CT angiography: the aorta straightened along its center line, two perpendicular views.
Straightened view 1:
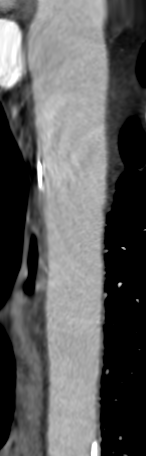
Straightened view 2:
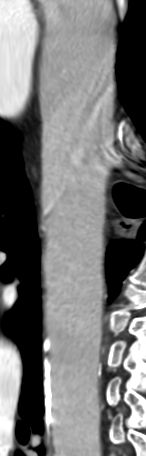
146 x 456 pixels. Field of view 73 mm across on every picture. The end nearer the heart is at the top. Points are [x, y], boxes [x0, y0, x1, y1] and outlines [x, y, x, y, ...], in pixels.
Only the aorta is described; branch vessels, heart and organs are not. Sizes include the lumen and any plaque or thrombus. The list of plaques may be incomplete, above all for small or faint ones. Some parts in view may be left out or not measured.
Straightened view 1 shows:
Aorta from the ascending part to the descending thoracic part outline [38, 0, 103, 0, 97, 455, 50, 455, 44, 442, 51, 388, 49, 231, 47, 198, 38, 190, 45, 173, 36, 167, 36, 74, 29, 66]: borderline calibre in the ascending part; not dissected or narrowed, greatest width here about 37 mm. Wall calcification: [39, 170]; [40, 178]; [93, 455].
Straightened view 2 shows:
Aorta from the ascending part to the descending thoracic part outline [39, 0, 109, 0, 111, 7, 109, 22, 100, 33, 113, 43, 109, 120, 112, 148, 121, 155, 105, 174, 102, 194, 96, 377, 99, 455, 49, 455, 47, 450, 43, 342, 48, 331, 44, 270, 48, 236, 42, 212, 40, 94, 47, 23]: slightly wide in the ascending part (borderline), with no dissection or stenosis, greatest width here about 36 mm. Non-calcified plaque or thrombus: [50, 448]. Wall calcification: [47, 401].
Impression:
Borderline calibre of the ascending aorta. Calcified plaque and non-calcified plaque or thrombus.